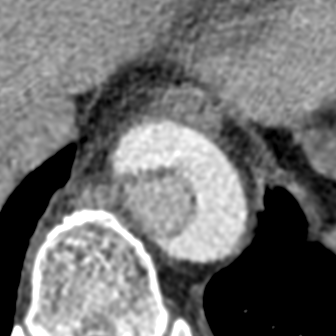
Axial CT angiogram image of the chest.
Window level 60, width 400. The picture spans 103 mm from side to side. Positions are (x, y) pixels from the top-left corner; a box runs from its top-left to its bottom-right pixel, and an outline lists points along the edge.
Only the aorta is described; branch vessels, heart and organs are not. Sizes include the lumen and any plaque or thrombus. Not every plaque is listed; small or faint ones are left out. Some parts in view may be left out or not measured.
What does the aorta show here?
Descending thoracic aorta (113, 120)-(246, 259): dissection, with two lumens, about 33 mm wide, cut at a slant. True lumen: outline (164, 177) (184, 179) (182, 191) (189, 193) (189, 208) (173, 229) (157, 233) (133, 209) (135, 202) (129, 200) (126, 186) (134, 188) (141, 179) (151, 182), on the right posterior side, about 130 HU. False lumen: (217, 210), about 200 HU.